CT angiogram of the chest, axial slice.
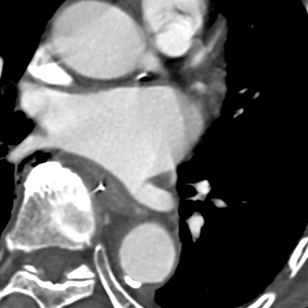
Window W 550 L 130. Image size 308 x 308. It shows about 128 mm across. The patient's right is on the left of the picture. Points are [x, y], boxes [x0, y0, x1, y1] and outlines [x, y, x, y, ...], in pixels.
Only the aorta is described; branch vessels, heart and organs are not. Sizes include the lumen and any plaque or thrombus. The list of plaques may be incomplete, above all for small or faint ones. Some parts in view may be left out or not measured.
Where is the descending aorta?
Outline [143, 219, 165, 224, 178, 240, 180, 256, 175, 269, 162, 281, 131, 287, 124, 280, 116, 263, 116, 241, 130, 224].
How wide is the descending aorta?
About 28 mm across.
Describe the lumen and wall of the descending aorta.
Lumen: outline [144, 224, 160, 227, 173, 247, 173, 257, 167, 261, 170, 270, 160, 281, 136, 281, 124, 271, 121, 264, 120, 250, 124, 239, 136, 227], near 290 HU. Non-calcified plaque or thrombus: outline [143, 219, 159, 221, 175, 234, 180, 247, 175, 268, 173, 244, 166, 232, 154, 223, 136, 226, 123, 239, 119, 250, 120, 263, 116, 263, 115, 247, 118, 237, 130, 224], along the anterior wall. Wall calcification: [134, 284], along the right posterior wall.
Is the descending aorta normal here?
Not aneurysmal, dissected or narrowed.